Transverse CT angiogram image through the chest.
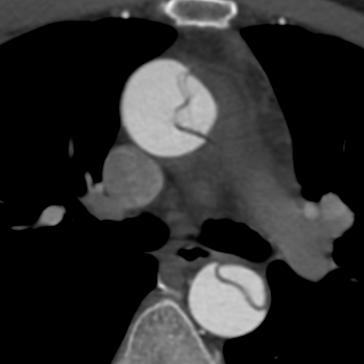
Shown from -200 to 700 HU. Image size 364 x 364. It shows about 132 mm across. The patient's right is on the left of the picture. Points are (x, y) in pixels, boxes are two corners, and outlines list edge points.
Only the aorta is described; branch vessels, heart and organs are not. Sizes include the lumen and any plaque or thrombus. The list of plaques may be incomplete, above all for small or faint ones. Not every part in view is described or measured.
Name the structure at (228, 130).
Non-calcified plaque or thrombus in the ascending aorta.
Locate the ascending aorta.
(123, 60)-(249, 168).
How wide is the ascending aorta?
Measuring 48 by 38 mm.
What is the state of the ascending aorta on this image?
Dissection, with two lumens.
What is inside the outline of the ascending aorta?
True lumen: outline (186, 75) (197, 79) (215, 104) (215, 118) (206, 133) (181, 126) (176, 121) (178, 110) (189, 103) (182, 91), about 450 HU. False lumen: outline (157, 60) (174, 60) (185, 68) (175, 127) (197, 136) (202, 142) (180, 155) (156, 155) (147, 151) (124, 125) (123, 99) (130, 79) (143, 66), along the right wall, about 450 HU. Non-calcified plaque or thrombus: (228, 130), on the left side, near 50 HU.
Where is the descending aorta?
(189, 265)-(263, 335).
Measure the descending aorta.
29 x 26 mm.
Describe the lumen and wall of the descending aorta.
True lumen: outline (224, 265) (242, 266) (261, 279) (261, 306) (251, 302) (239, 284) (220, 274) (219, 268), on the left anterior side, near 490 HU. False lumen: (221, 309), along the right posterior wall, near 500 HU.
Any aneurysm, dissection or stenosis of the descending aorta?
Dissection, with two lumens.
Stanford type A dissection, since it involves the ascending aorta.